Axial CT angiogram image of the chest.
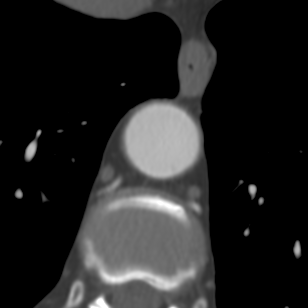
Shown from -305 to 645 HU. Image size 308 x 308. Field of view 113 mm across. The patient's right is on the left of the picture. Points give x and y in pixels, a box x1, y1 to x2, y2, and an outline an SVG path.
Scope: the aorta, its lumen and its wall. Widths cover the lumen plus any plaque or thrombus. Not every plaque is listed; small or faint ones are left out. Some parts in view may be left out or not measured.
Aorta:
Descending aorta outline M152 102H170L181 108L196 124L200 137L196 160L181 173L167 178L148 176L137 169L124 147V130L128 122L137 110Z: no aneurysm, dissection or stenosis, 28 x 28 mm.
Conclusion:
No aneurysm, dissection or stenosis here.